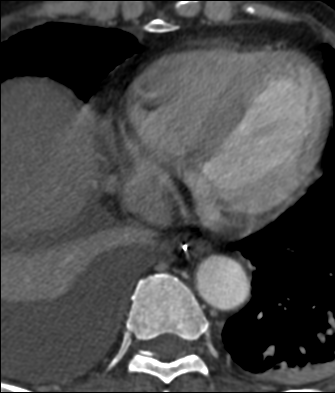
Axial CT angiography image of the chest.
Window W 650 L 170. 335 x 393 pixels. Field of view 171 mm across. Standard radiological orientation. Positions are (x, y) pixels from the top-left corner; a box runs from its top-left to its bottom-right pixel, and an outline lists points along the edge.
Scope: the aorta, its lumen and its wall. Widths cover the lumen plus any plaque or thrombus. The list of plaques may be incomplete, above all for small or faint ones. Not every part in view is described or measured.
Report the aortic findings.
[{"segment": "descending aorta", "location": "(198, 257)-(248, 308)", "finding": "single lumen, without aneurysm or stenosis", "size": "diameter about 27 mm"}]